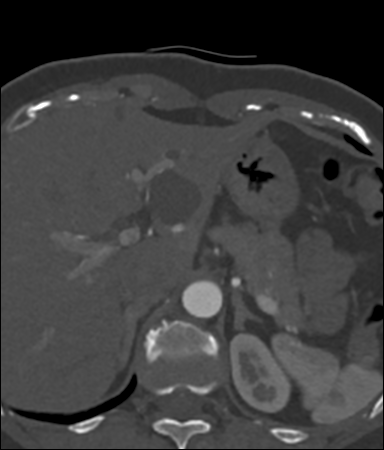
Transverse CT angiogram image through the aorta.
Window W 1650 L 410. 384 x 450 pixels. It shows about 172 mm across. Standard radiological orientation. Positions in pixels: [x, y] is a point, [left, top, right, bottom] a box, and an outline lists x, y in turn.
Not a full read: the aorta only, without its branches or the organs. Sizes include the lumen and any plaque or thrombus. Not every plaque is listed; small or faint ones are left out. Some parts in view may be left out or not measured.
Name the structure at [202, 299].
Contrast-filled lumen of the aorta.
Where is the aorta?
[183, 281, 221, 317].
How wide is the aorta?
About 17 mm across.
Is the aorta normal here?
Normal.
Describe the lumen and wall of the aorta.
Contrast-filled lumen: about 600 HU.